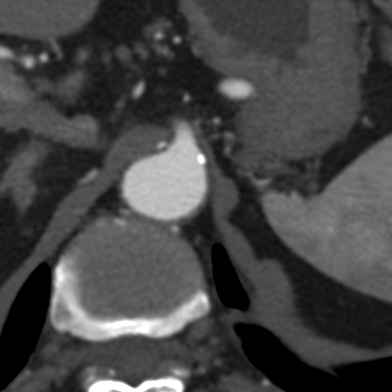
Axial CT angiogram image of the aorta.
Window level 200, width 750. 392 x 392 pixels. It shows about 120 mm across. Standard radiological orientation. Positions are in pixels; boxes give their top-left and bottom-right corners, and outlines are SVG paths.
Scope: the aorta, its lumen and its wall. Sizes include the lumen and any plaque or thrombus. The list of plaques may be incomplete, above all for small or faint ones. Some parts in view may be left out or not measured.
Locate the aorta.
Outline M175 137L191 139L207 157L205 198L186 217L176 221L140 215L122 197L124 173L133 161L152 154L160 141Z.
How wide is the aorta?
28 x 23 mm.
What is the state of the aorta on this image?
No aneurysm, dissection or stenosis.
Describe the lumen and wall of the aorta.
Lumen: near 380 HU. Wall calcification: (x=201, y=159), on the left anterior side.